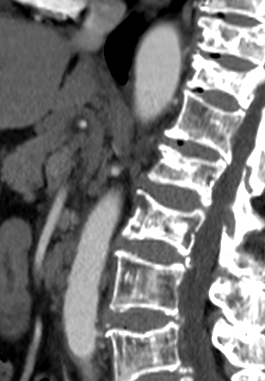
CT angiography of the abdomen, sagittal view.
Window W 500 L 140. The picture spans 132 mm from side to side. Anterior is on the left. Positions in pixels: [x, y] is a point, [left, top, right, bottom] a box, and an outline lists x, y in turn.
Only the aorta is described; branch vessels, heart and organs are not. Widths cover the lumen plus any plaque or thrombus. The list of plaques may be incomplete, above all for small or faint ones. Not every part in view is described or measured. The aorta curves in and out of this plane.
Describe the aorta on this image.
Aorta [134, 25, 180, 119]: no aneurysm, dissection or stenosis, up to about 22 mm wide on this picture.
Abdominal aorta outline [107, 194, 117, 194, 122, 213, 109, 240, 99, 295, 97, 326, 101, 331, 89, 359, 79, 359, 69, 348, 63, 323, 67, 276, 85, 215]: single lumen, without aneurysm or stenosis, greatest width here about 18 mm. Non-calcified plaque or thrombus: [100, 288].